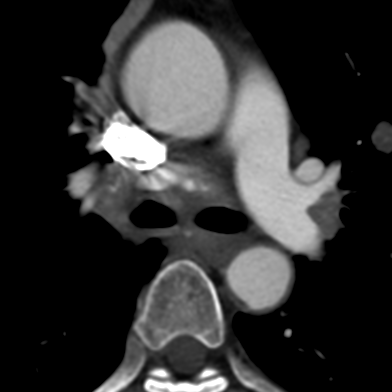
Transverse CT angiogram image through the chest.
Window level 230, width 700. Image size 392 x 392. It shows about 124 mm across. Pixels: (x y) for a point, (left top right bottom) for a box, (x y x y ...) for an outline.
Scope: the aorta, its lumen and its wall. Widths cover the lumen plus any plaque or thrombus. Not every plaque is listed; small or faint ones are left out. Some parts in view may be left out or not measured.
Findings:
Ascending aorta outline (170 23 195 27 211 41 221 59 225 105 215 125 202 134 157 130 129 102 127 72 133 51 148 34): no aneurysm, dissection or stenosis, diameter about 34 mm.
Descending aorta outline (252 244 280 248 296 270 291 298 269 313 241 308 226 286 226 270 231 259): not aneurysmal, dissected or narrowed, measuring 22 by 22 mm. Lumen: (259 276). Non-calcified plaque or thrombus: outline (289 266 296 270 291 298 275 311 260 313 261 307 272 305 284 293), on the left posterior side.
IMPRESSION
No aneurysm, dissection or stenosis here. Atherosclerosis, with non-calcified plaque or thrombus.